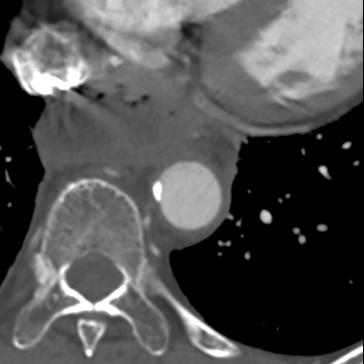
Transverse CT angiogram image through the aorta.
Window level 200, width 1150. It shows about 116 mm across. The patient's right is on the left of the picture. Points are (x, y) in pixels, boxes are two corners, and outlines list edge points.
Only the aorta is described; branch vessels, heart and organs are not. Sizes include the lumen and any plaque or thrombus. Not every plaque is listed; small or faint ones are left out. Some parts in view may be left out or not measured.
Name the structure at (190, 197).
Patent lumen of the aorta.
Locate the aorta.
(151, 163)-(220, 228).
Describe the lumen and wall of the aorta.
Patent lumen: about 410 HU. Wall calcification: (157, 190), along the right wall.
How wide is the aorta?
About 21 mm across.
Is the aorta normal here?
Single lumen, without aneurysm or stenosis.